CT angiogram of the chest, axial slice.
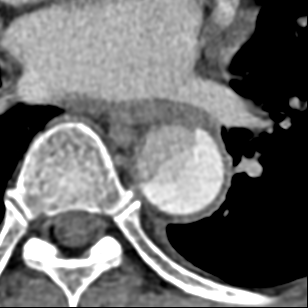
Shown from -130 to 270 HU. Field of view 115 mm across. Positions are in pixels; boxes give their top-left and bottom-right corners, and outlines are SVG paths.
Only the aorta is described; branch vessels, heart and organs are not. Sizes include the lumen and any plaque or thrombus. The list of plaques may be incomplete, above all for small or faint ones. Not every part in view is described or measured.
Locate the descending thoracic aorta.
x1=137 y1=127 x2=223 y2=214.
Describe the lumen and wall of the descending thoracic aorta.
True lumen: outline M162 127L188 130L190 154L181 167L164 178L152 181L154 174L150 172L144 179L139 175L137 160L143 157L146 136L150 132L156 134Z, on the right anterior side, near 130 HU. False lumen: (x=191, y=186), along the left posterior wall, about 210 HU.
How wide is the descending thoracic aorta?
Measuring 34 by 32 mm.
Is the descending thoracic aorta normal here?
Dissected, with a true and a false lumen.